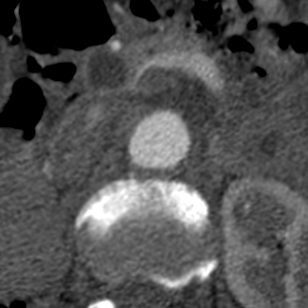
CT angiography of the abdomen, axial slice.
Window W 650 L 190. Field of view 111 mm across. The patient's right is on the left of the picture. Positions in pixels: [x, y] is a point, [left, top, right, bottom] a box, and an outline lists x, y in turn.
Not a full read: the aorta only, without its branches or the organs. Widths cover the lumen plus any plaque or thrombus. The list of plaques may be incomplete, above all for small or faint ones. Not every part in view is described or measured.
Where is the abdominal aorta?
[130, 113, 188, 167].
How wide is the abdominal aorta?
22 x 19 mm.
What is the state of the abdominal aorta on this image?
Not aneurysmal, dissected or narrowed.
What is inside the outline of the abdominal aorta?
Contrast-filled lumen: about 310 HU.